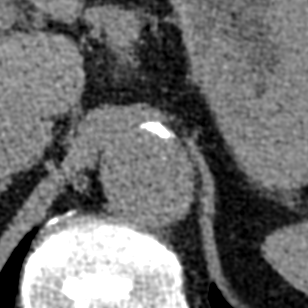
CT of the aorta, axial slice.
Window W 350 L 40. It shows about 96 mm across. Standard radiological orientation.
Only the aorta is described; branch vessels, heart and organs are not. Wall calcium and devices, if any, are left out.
Summary:
Non-contrast CT. The aortic blood measures about 50 HU. No significant aortic disease.